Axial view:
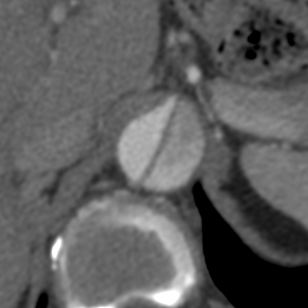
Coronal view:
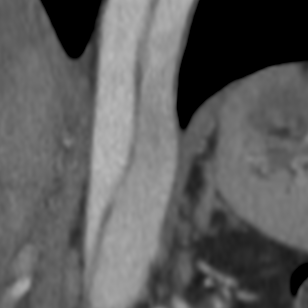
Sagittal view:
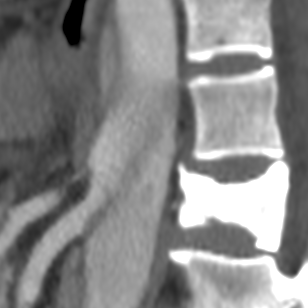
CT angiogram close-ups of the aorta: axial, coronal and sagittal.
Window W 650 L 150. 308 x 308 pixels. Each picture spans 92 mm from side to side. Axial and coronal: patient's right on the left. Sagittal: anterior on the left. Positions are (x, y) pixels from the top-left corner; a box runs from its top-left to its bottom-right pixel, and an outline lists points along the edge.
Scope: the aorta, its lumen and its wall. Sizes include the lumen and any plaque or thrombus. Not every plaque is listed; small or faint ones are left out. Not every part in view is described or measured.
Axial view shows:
Aorta outline (167, 105) (186, 107) (193, 114) (200, 137) (200, 155) (184, 182) (177, 187) (154, 189) (129, 178) (118, 157) (118, 143) (132, 120): dissection, about 25 mm across. True lumen: outline (167, 106) (171, 112) (162, 137) (144, 173) (133, 181) (118, 157) (120, 137) (132, 120), on the right side. False lumen: (177, 160), along the left wall, near 190 HU.
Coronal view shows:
Aorta from the diaphragm to the abdominal part outline (110, 0) (192, 0) (183, 20) (177, 53) (172, 57) (170, 117) (174, 168) (157, 229) (157, 245) (124, 307) (94, 307) (89, 297) (85, 234) (103, 20): dissection, with two lumens, up to about 25 mm wide on this picture. True lumen: (116, 77). False lumen: (132, 230), about 220 HU.
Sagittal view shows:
Aorta from the diaphragm to the abdominal part outline (116, 0) (171, 4) (177, 84) (173, 152) (141, 295) (132, 307) (87, 307) (86, 256) (92, 235) (84, 228) (84, 214) (93, 182) (90, 154) (111, 107) (102, 103) (102, 71) (108, 69) (102, 54) (108, 52): dissected, with a true and a false lumen, up to about 23 mm wide on this picture. True lumen: (149, 48). False lumen: (107, 76); (124, 246).
Impression:
Dissection of the aorta.